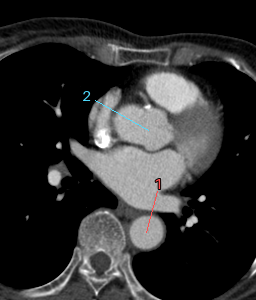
CT angiogram of the chest, axial slice.
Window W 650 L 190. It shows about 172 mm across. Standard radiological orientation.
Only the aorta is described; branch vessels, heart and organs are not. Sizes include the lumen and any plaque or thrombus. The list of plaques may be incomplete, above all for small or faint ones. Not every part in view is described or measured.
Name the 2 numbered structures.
1. Contrast-filled lumen of the descending aorta.
2. Contrast-filled lumen of the proximal ascending aorta.
No aneurysm, dissection or stenosis here.